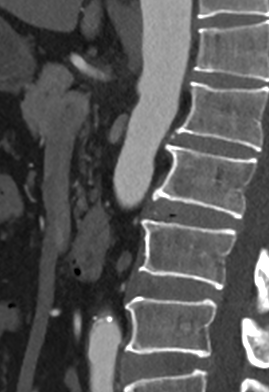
CT angiogram of the abdomen, sagittal view.
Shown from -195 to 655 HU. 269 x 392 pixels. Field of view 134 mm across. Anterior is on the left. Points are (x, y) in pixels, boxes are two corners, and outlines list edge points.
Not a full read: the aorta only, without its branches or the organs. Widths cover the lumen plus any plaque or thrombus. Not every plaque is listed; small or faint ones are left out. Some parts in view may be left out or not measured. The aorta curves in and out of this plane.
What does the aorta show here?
[{"segment": "aorta from the descending thoracic part to the abdominal part", "location": "outline (141, 0) (190, 0) (188, 26) (190, 38) (176, 99) (176, 110) (155, 148) (151, 159) (150, 179) (140, 199) (132, 204) (124, 204) (117, 195) (114, 178) (128, 137) (129, 123) (141, 97) (139, 83) (144, 72) (144, 18)", "finding": "no aneurysm, dissection or stenosis", "size": "up to about 22 mm wide on this picture"},
{"segment": "abdominal aorta", "location": "outline (92, 316) (112, 316) (117, 327) (119, 343) (116, 346) (113, 366) (92, 366) (89, 357) (92, 334) (88, 330) (93, 320)", "finding": "not aneurysmal, dissected or narrowed", "size": "cut off-center by this plane", "wall calcification": "(109, 319)"}]